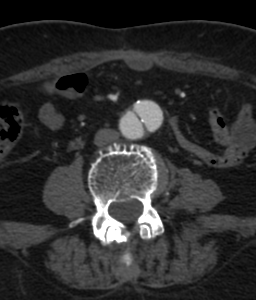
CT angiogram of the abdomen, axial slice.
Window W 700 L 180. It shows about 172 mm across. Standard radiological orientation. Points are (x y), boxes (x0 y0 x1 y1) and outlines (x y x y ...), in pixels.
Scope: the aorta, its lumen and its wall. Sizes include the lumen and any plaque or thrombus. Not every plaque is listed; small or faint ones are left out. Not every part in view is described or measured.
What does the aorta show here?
[{"segment": "abdominal aorta", "location": "(120 101 161 138)", "finding": "dissection", "size": "measuring 31 by 21 mm", "true lumen": "(149 111), along the left anterior wall, about 300 HU", "false lumen": "outline (129 111 133 112 141 122 143 132 140 137 130 138 121 131 120 121), along the right posterior wall, near 280 HU", "wall calcification": "(138 102), along the anterior wall; (142 120)"}]